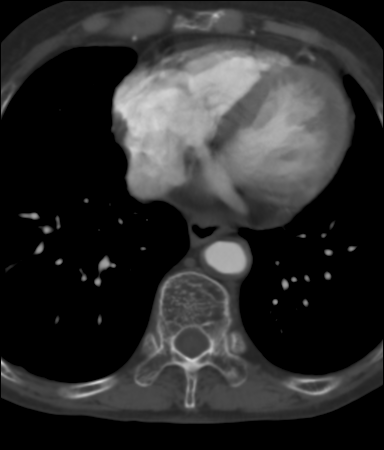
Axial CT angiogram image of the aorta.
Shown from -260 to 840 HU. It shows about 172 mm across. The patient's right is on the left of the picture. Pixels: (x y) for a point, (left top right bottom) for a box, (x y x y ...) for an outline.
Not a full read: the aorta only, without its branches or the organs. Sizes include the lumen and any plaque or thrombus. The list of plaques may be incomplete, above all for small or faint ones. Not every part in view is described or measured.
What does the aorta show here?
Aorta (200 237 249 279): no aneurysm, dissection or stenosis, measuring 23 by 19 mm. Patent lumen: outline (216 242 233 242 240 246 246 256 245 267 240 272 221 272 207 263 204 251), about 480 HU. Non-calcified wall material: outline (200 257 218 272 226 275 242 273 242 276 238 279 220 279 210 275 203 268), along the right posterior wall.